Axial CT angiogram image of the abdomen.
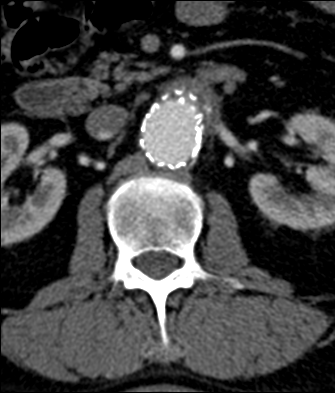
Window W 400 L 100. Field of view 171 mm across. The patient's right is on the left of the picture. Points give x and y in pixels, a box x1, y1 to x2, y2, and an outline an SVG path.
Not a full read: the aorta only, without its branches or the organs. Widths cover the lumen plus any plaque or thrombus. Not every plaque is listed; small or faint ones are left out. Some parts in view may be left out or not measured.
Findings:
Abdominal aorta outline M169 101H176L180 105H189L193 109L192 149L185 159L177 160L174 163H165L153 156L147 148L144 136L148 119Z: mildly dilated, short axis about 26 mm (oblique cut).
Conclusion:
Mild dilatation of the abdominal aorta.